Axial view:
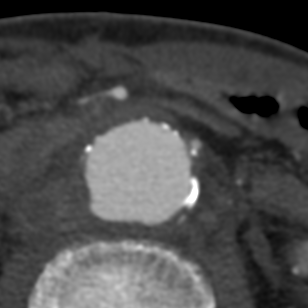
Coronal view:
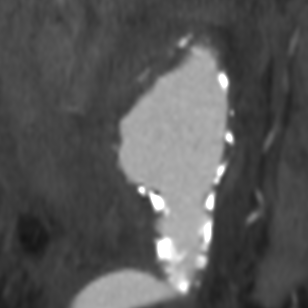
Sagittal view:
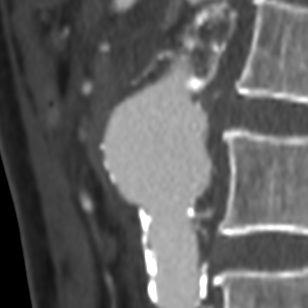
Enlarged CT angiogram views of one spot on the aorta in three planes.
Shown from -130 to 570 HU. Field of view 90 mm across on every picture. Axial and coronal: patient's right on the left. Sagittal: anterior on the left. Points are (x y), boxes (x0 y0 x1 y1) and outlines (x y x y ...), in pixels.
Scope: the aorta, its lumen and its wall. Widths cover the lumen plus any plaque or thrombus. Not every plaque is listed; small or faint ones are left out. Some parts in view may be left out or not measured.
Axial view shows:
Abdominal aorta (81 119 198 235): aneurysm, about 35 mm across. Contrast-filled lumen: (137 172), about 330 HU. Non-calcified wall material: (85 195), on the right side; outline (101 220 158 224 159 228 141 235 118 235 104 228), on the posterior side. Wall calcification: (194 194), on the left side.
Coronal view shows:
Abdominal aorta (111 36 238 247): aneurysmal, up to about 32 mm wide on this picture. Contrast-filled lumen: (172 137). Non-calcified wall material: (137 91); (227 152). Wall calcification: (157 201); (210 202); (223 80).
Abdominal aorta outline (170 239 209 240 204 263 198 269 198 287 191 295 81 292 91 281 111 277 121 268 138 268 141 273 157 277 162 270 156 247): not aneurysmal, dissected or narrowed, cut off-center by this plane. Contrast-filled lumen: (128 281); (188 251). Wall calcification: (162 246); (207 239).
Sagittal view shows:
Abdominal aorta (100 25 220 261): aneurysm, up to about 30 mm wide on this picture. Contrast-filled lumen: (157 148). Non-calcified wall material: (161 70); (199 57). Wall calcification: (145 221); (190 211); (195 83).
Abdominal aorta (143 251 208 307): not aneurysmal, dissected or narrowed, cut off-center by this plane. Contrast-filled lumen: (178 274). Wall calcification: (151 288); (203 281).
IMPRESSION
Aneurysm of the abdominal aorta. Calcified plaque and non-calcified plaque or thrombus.